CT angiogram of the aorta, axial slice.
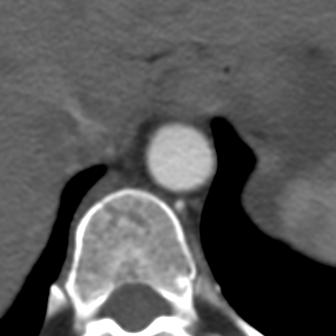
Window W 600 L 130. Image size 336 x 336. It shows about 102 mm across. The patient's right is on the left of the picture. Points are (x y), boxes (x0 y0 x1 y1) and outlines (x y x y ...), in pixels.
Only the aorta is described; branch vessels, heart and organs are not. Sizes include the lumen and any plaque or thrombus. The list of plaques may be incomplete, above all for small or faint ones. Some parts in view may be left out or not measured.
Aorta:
Aorta (149 127 210 188): unremarkable, diameter about 19 mm. Patent lumen: near 280 HU.
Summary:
Normal aorta here.